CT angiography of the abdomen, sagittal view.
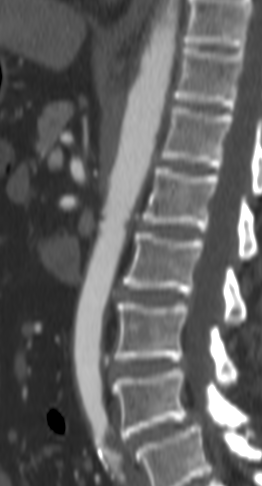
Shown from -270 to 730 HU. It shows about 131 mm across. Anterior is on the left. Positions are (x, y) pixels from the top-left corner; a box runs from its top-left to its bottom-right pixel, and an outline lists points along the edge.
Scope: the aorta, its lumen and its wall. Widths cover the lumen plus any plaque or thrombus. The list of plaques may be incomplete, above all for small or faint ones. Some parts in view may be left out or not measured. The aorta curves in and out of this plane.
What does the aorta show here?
Aorta from the descending thoracic part to the abdominal part outline (157, 0) (182, 0) (177, 52) (166, 115) (156, 132) (160, 143) (124, 223) (126, 247) (116, 263) (108, 313) (101, 317) (101, 402) (116, 440) (93, 440) (74, 359) (77, 301) (93, 254) (90, 247) (105, 217) (136, 51): single lumen, without aneurysm or stenosis, greatest width here about 20 mm. Non-calcified wall material: outline (109, 425) (116, 436) (115, 440) (104, 439); (157, 143); outline (157, 0) (169, 0) (164, 19) (156, 23) (149, 37) (149, 45) (144, 49) (140, 59) (139, 74) (135, 82) (131, 84) (129, 78) (136, 64) (136, 51) (147, 24) (150, 22) (149, 17) (154, 15) (153, 9).